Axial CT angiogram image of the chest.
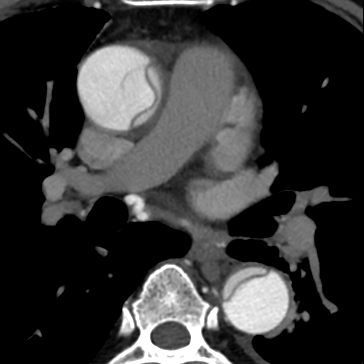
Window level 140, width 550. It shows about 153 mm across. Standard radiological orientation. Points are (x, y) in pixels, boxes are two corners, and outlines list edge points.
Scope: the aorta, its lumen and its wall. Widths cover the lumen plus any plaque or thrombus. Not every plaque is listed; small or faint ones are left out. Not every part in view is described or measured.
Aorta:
Proximal ascending aorta outline (107, 46) (127, 46) (142, 53) (149, 59) (157, 74) (160, 87) (157, 104) (150, 116) (126, 130) (99, 125) (84, 109) (78, 90) (81, 66) (91, 54): dissection, with two lumens, 36 x 34 mm. True lumen: outline (148, 107) (153, 111) (150, 116) (140, 124) (135, 124), on the left posterior side; outline (149, 67) (157, 74) (160, 87) (158, 91) (148, 77), on the left side. False lumen: (113, 86), about 300 HU.
Descending aorta outline (251, 267) (272, 270) (293, 291) (296, 301) (294, 314) (280, 330) (270, 333) (247, 331) (233, 325) (225, 317) (223, 288) (228, 278): dissection, with two lumens, measuring 32 by 27 mm. True lumen: outline (251, 267) (260, 267) (265, 271) (240, 280) (227, 298) (224, 298) (223, 288) (228, 278), on the right anterior side, about 250 HU. False lumen: outline (271, 271) (281, 278) (288, 290) (288, 307) (281, 319) (273, 327) (262, 331) (247, 331) (233, 325) (226, 318) (223, 303) (230, 299) (231, 293) (241, 283) (251, 278) (263, 277), near 350 HU. Non-calcified plaque or thrombus: outline (291, 290) (296, 301) (293, 317) (283, 328) (273, 331) (289, 307), on the left posterior side, about 100 HU.
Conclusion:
Dissection of the proximal ascending aorta and descending aorta. The ascending aorta is involved: Stanford type A.